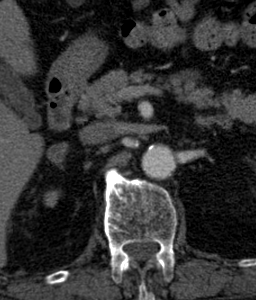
Transverse CT angiogram image through the abdomen.
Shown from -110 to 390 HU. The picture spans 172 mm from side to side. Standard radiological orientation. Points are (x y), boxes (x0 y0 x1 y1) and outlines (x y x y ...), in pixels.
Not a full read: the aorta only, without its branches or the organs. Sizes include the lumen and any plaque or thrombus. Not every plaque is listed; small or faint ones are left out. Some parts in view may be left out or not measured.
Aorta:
Abdominal aorta (143 144 174 177): no aneurysm, dissection or stenosis, 23 x 21 mm. Calcified plaque: (151 147), along the right anterior wall.
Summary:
No aneurysm, dissection or stenosis here. Calcified plaque.